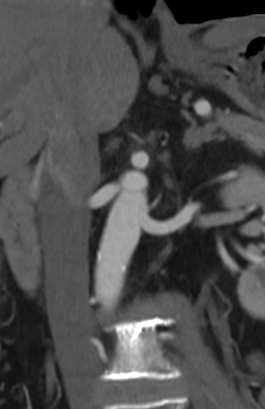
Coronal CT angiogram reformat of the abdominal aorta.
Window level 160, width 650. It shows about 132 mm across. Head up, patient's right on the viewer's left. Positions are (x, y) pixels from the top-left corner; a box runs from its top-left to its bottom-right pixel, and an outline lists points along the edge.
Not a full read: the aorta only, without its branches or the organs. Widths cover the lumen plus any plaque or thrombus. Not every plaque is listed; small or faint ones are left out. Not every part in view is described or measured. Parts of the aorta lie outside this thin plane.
Aorta:
Abdominal aorta outline (124, 176) (144, 176) (146, 183) (144, 195) (148, 211) (133, 248) (135, 253) (127, 263) (120, 291) (112, 307) (104, 307) (99, 301) (95, 286) (97, 271) (95, 261) (101, 241) (99, 236) (107, 225) (111, 207) (117, 197) (117, 188): single lumen, without aneurysm or stenosis, up to about 18 mm wide on this picture.
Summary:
No aneurysm, dissection or stenosis here.